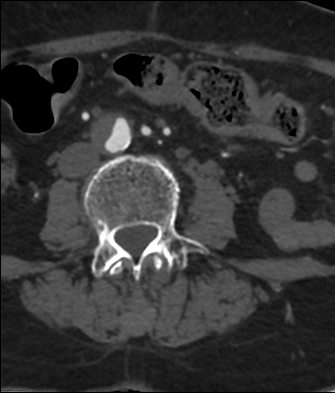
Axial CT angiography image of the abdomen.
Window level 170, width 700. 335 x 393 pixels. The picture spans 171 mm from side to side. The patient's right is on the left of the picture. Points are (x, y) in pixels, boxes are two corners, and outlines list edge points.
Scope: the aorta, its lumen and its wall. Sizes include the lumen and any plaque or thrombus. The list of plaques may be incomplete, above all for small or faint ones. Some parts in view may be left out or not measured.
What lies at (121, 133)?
True lumen of the abdominal aorta.
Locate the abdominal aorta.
Outline (106, 114) (121, 115) (129, 124) (130, 136) (123, 150) (106, 151) (94, 141) (94, 124).
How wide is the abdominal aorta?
Measuring 20 by 19 mm.
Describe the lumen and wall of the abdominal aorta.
True lumen: outline (119, 118) (125, 121) (130, 136) (116, 152) (110, 152) (105, 145) (113, 134) (113, 128), on the left posterior side. False lumen: (103, 129), on the right anterior side, about 60 HU.
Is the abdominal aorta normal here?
Dissection, with two lumens.